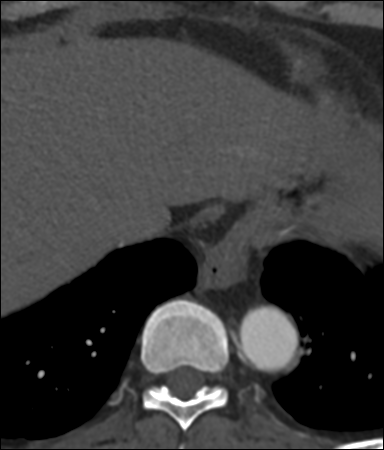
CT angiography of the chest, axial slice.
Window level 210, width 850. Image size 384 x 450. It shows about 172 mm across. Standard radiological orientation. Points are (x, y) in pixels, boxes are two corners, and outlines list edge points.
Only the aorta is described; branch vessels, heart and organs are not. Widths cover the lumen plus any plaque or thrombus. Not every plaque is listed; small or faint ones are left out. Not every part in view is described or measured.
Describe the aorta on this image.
Descending aorta outline (259, 308) (276, 309) (285, 316) (296, 333) (296, 347) (291, 358) (278, 368) (258, 368) (240, 348) (243, 320): no aneurysm, dissection or stenosis, short axis about 25 mm (oblique cut). Lumen: near 340 HU.